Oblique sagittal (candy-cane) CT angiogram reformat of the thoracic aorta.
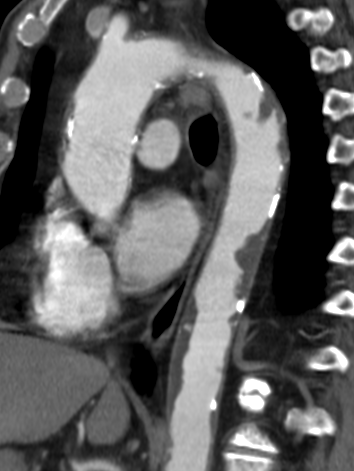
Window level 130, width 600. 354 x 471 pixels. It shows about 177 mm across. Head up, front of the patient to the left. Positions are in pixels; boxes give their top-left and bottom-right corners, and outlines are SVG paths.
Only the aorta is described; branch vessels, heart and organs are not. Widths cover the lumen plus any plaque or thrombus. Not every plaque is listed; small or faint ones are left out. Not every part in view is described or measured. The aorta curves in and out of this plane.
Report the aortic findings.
Aorta from the ascending part to the descending thoracic part outline M129 31L170 36L164 39L235 61L258 76L274 101L284 131L280 197L267 219L242 310L186 309L220 227L232 174V128L221 95L191 77L163 83L135 126L131 182L111 220L83 207L62 171L69 102L96 59L98 41Z: borderline calibre in the ascending part; not dissected or narrowed, greatest width here about 35 mm. Non-calcified wall material: outline M185 43L204 51L203 54L207 57L225 58L227 61L216 62L191 57L185 52L183 47Z; outline M264 224L267 225L265 236L258 251V259L252 266L248 289L244 297H237L236 287L241 281L243 270L235 259V253L245 244L246 239L260 231Z; outline M266 89L275 107L264 120H259L260 103L264 99Z. Wall calcification: (x=70, y=130); (x=135, y=139); (x=240, y=306); (x=256, y=80); (x=273, y=206); (x=280, y=168).
Descending thoracic aorta x1=168 y1=311 x2=240 y2=412: non-enhancing wall thickening beside the lumen, up to about 26 mm wide on this picture. Lumen: outline M198 311L232 312L228 319L231 323V339L223 358L221 382L216 394L213 393L206 398V407L209 408V412H174V403L182 387L184 371L182 364L189 348Z, about 290 HU. Wall thickening: outline M188 311L196 312L195 322L192 327L185 326L191 334L181 364L183 369L181 387L173 403V409L169 410L168 386L171 379L170 371L173 367L171 361L179 332L182 330L181 325Z, about 0 HU. Wall calcification: (x=213, y=405).
Aorta from the descending thoracic part to the diaphragm x1=164 y1=411 x2=215 y2=470: no aneurysm, dissection or stenosis, only partly in this plane. Non-calcified wall material: (x=212, y=426).